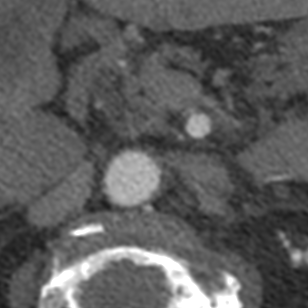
CT angiography of the abdomen, axial slice.
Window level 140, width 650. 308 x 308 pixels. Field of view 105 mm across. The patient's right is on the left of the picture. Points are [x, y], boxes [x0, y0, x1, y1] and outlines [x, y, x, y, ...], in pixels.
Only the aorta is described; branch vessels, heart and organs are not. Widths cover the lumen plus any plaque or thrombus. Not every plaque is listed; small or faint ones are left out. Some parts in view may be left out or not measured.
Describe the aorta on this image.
Abdominal aorta: [108, 153, 158, 203]
- finding: not aneurysmal, dissected or narrowed
- size: 18 x 16 mm
- patent lumen: near 260 HU